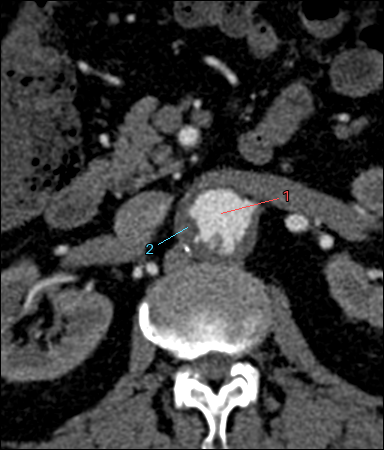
Transverse CT angiography image through the abdomen.
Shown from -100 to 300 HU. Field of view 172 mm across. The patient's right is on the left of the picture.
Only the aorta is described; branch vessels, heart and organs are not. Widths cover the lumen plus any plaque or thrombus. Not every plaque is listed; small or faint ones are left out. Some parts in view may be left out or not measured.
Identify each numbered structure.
1. Lumen of the abdominal aorta.
2. Non-calcified wall material in the abdominal aorta.
Aneurysm of the abdominal aorta. Non-calcified plaque or thrombus.